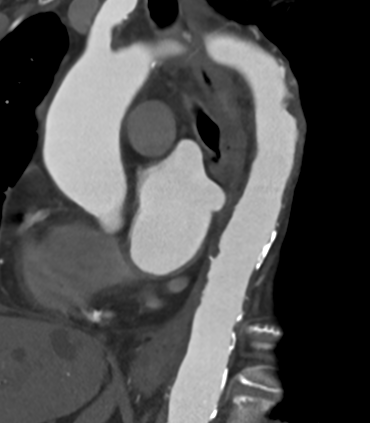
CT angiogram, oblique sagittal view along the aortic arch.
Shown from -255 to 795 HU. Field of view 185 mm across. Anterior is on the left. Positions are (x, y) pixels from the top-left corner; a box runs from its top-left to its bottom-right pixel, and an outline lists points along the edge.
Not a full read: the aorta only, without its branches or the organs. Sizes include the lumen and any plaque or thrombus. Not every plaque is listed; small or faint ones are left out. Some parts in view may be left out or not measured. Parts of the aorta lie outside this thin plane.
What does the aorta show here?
Aorta from the ascending part to the arch outline (98, 38) (110, 38) (113, 50) (136, 42) (154, 46) (165, 40) (177, 42) (183, 50) (159, 59) (126, 109) (119, 130) (125, 194) (65, 195) (43, 161) (45, 118) (60, 83) (82, 55) (86, 42): slightly wide in the ascending part (borderline), with no dissection or stenosis, up to about 39 mm wide on this picture.
Aorta from the arch to the diaphragm outline (214, 31) (249, 41) (284, 66) (284, 82) (293, 84) (297, 139) (284, 205) (246, 287) (247, 308) (228, 357) (218, 413) (209, 422) (165, 422) (166, 395) (199, 305) (197, 287) (257, 153) (252, 89) (241, 72) (207, 54) (204, 37): single lumen, without aneurysm or stenosis, greatest width here about 25 mm. Non-calcified wall material: outline (205, 268) (208, 269) (206, 283) (200, 291) (197, 303) (195, 301) (197, 287); (215, 250); outline (290, 96) (294, 98) (296, 117) (287, 110) (285, 99). Wall calcification: (213, 414); (224, 376); (231, 347); (239, 317); (265, 250).